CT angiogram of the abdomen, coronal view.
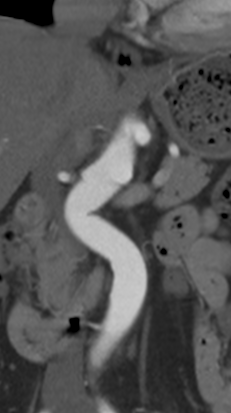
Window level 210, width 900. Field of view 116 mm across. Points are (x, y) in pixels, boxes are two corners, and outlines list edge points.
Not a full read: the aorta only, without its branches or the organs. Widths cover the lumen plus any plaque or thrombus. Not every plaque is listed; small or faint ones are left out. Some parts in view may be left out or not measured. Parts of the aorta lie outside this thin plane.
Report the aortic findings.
Abdominal aorta outline (126, 121) (142, 121) (147, 127) (140, 143) (131, 141) (130, 178) (86, 215) (98, 216) (137, 249) (145, 269) (145, 290) (133, 320) (102, 355) (94, 355) (109, 312) (115, 273) (109, 258) (74, 233) (66, 218) (66, 203) (83, 180) (83, 171) (102, 157): not aneurysmal, dissected or narrowed, only partly in this plane.